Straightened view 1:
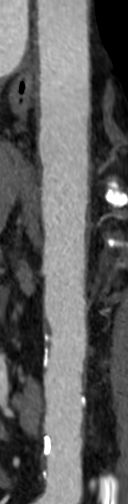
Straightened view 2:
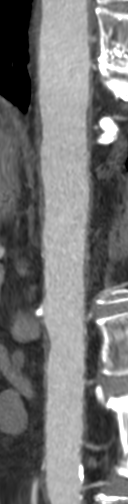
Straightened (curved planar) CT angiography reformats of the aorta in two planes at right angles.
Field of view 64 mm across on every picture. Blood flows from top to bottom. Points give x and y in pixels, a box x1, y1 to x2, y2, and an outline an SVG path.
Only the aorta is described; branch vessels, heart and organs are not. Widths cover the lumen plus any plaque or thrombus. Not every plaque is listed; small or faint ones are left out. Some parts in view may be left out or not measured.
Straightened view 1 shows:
Aorta from the descending thoracic part to the abdominal part outline M38 0H85L87 218L82 233L81 286L87 331L79 378L86 401L80 410L84 434L78 454L76 503L38 502L48 490L43 473L48 465L44 454L48 401L43 323L48 316Z: not aneurysmal, dissected or narrowed, up to about 24 mm wide on this picture. Non-calcified plaque or thrombus: (x=47, y=329). Calcified plaque: (x=44, y=473); (x=45, y=362); (x=47, y=447); (x=83, y=400).
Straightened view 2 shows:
Aorta from the descending thoracic part to the abdominal part outline M43 0L86 2L79 503H52L40 478L49 390L42 347L47 325L36 314L47 297L40 215Z: no aneurysm, dissection or stenosis, up to about 24 mm wide on this picture. Non-calcified plaque or thrombus: (x=43, y=204); (x=46, y=346). Calcified plaque: (x=39, y=312); (x=81, y=472).
IMPRESSION
No aneurysm, dissection or stenosis here. Atherosclerosis, with calcified plaque and non-calcified plaque or thrombus.